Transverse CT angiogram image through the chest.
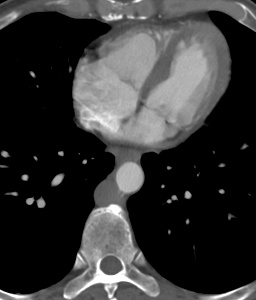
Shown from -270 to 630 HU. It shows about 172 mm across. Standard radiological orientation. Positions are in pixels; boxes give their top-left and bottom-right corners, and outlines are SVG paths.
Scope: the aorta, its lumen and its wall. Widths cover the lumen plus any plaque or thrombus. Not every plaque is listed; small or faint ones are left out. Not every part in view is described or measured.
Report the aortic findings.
Descending thoracic aorta outline M125 163H134L141 172V182L134 190L123 191L119 188L117 183V172Z: unremarkable, measuring 20 by 17 mm.